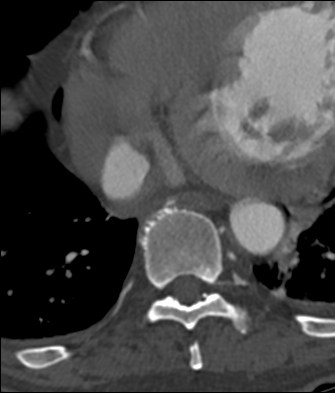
CT angiogram of the chest, axial slice.
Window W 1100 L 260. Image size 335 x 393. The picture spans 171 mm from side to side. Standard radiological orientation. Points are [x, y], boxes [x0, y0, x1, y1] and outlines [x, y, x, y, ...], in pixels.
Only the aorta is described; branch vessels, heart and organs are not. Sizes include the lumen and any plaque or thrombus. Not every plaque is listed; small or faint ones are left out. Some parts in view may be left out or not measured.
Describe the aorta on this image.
Descending aorta [232, 204, 282, 251]: single lumen, without aneurysm or stenosis, about 25 mm across. Contrast-filled lumen: about 410 HU.